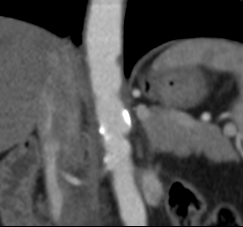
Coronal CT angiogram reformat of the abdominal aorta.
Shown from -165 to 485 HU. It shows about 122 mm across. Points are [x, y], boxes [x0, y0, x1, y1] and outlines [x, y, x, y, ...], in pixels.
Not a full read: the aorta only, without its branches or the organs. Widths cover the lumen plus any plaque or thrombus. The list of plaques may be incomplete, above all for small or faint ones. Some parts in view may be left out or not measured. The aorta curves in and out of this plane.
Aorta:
Aorta from the descending thoracic part to the abdominal part outline [93, 0, 120, 0, 124, 51, 115, 61, 126, 72, 126, 94, 118, 99, 130, 108, 131, 126, 122, 136, 128, 139, 127, 161, 144, 225, 123, 219, 116, 173, 103, 156, 99, 130, 92, 128, 90, 105, 97, 98, 88, 93, 91, 67, 82, 33]: single lumen, without aneurysm or stenosis, up to about 20 mm wide on this picture. Non-calcified plaque or thrombus: [90, 91]; outline [93, 105, 96, 106, 96, 117, 99, 121, 96, 129, 92, 128]; outline [121, 72, 126, 73, 125, 94, 119, 93]. Calcified plaque: [102, 130]; [126, 115].
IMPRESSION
No aneurysm, dissection or stenosis here. Atherosclerosis, with calcified and non-calcified wall material.